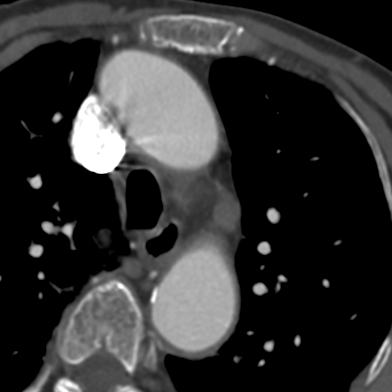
CT angiography of the chest, axial slice.
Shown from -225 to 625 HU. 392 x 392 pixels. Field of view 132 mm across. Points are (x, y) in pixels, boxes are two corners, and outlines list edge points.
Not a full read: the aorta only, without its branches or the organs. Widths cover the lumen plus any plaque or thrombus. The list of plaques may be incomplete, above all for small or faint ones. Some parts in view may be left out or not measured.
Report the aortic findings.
Ascending aorta (107, 52)-(215, 166): no aneurysm, dissection or stenosis, about 28 mm wide, cut at a slant. Patent lumen: about 360 HU.
Descending thoracic aorta (149, 251)-(233, 349): single lumen, without aneurysm or stenosis, short axis about 27 mm (oblique cut). Calcified plaque: (153, 299), on the right side.